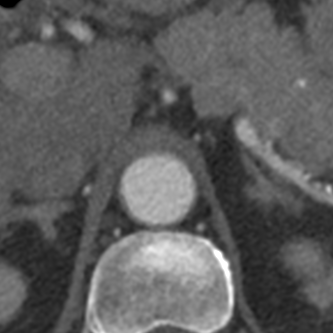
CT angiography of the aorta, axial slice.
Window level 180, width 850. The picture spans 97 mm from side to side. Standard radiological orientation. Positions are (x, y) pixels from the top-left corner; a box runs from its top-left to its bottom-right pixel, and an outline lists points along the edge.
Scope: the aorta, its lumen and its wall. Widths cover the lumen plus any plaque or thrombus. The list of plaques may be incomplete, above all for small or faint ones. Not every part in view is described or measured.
FINDINGS
Aorta (119, 154)-(193, 225): no aneurysm, dissection or stenosis, about 21 mm across.
Conclusion:
No aneurysm, dissection or stenosis here.